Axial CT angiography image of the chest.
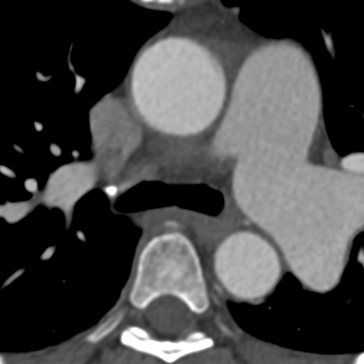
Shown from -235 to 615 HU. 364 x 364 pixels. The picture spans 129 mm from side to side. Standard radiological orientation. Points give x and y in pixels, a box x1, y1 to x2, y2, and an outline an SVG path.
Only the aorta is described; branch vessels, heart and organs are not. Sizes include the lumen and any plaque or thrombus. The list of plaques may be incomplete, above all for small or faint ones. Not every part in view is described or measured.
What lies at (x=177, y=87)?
Lumen of the ascending aorta.
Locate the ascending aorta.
Outline M167 38H185L204 47L223 72L225 95L221 107L215 118L196 133H167L150 126L140 116L133 101L131 82L137 60L148 47Z.
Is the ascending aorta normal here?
Single lumen, without aneurysm or stenosis.
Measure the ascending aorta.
About 34 mm across.
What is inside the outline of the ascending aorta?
Lumen: about 360 HU.
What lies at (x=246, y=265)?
Lumen of the descending aorta.
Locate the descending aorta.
Outline M234 233L257 235L272 246L278 258V275L274 283L262 295L252 299L234 295L214 269L218 247Z.
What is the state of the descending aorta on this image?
Unremarkable.
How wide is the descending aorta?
About 23 mm across.
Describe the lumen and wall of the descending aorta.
Lumen: about 350 HU.